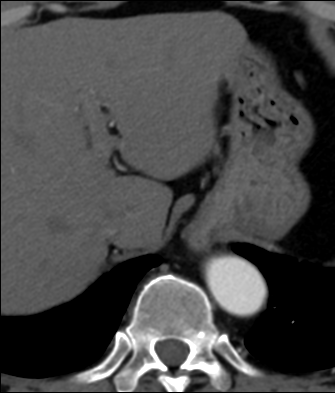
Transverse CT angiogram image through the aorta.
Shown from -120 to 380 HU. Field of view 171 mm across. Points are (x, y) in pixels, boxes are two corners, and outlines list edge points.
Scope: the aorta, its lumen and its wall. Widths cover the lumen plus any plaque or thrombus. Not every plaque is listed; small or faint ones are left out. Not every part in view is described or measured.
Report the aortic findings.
Aorta: (207, 257)-(265, 313)
- finding: no aneurysm, dissection or stenosis
- size: short axis about 25 mm (oblique cut)